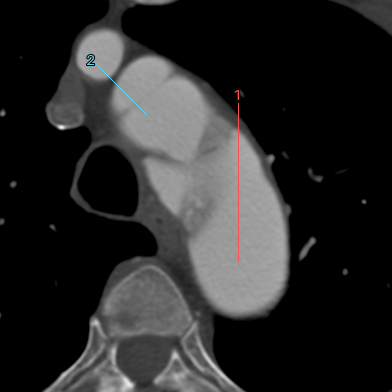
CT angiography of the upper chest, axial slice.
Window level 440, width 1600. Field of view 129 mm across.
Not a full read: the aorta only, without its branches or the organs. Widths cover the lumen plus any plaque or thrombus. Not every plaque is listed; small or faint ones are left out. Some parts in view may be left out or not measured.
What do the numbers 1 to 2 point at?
1. False lumen of the aortic arch.
2. True lumen of the aortic arch.
Dissection in part of the aortic arch.